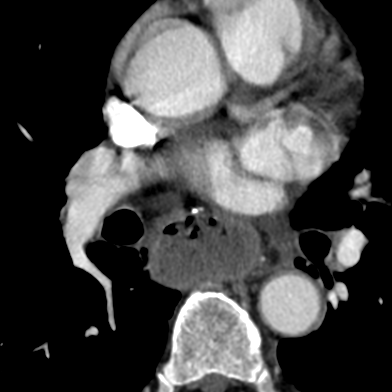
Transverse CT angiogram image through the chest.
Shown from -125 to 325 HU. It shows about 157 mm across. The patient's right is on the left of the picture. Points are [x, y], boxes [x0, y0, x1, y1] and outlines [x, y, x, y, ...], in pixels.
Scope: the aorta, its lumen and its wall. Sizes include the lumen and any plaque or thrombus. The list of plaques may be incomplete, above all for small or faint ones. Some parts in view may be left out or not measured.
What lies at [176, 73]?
Contrast-filled lumen of the proximal ascending aorta.
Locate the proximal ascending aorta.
[127, 22, 224, 118].
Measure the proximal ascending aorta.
Diameter about 38 mm.
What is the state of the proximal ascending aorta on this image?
Borderline in width, below aneurysm size; no dissection or stenosis.
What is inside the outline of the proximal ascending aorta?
Contrast-filled lumen: near 230 HU.
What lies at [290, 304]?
Contrast-filled lumen of the descending thoracic aorta.
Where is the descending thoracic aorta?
[262, 274, 319, 333].
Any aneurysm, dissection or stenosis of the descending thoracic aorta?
Not aneurysmal, dissected or narrowed.
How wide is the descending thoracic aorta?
Measuring 24 by 23 mm.
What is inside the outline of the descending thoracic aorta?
Contrast-filled lumen: near 220 HU.